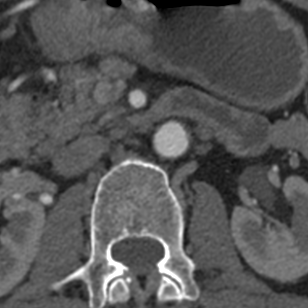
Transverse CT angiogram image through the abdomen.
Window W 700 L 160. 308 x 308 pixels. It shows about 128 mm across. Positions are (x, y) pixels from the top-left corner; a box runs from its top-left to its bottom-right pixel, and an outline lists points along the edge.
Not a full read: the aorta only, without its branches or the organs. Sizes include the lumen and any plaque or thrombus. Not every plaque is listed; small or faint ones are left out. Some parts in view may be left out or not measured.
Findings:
Abdominal aorta (156, 123)-(185, 156): single lumen, without aneurysm or stenosis, 14 x 12 mm.
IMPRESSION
No aneurysm, dissection or stenosis here.